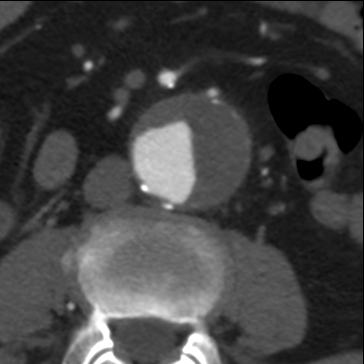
Axial CT angiogram image of the abdomen.
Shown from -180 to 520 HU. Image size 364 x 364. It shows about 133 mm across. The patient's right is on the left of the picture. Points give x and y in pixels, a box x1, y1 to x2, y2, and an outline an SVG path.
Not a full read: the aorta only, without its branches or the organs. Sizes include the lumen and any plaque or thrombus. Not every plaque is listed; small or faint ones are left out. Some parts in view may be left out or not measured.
Findings:
Abdominal aorta x1=132 y1=90 x2=251 y2=209: aneurysmal dilatation, diameter about 43 mm. Contrast-filled lumen: (x=163, y=161), on the right posterior side, about 350 HU. Non-calcified plaque or thrombus: (x=220, y=146), on the left anterior side. Wall calcification: (x=144, y=187), along the right posterior wall.
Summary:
Aneurysm of the abdominal aorta. Calcified and non-calcified wall material.